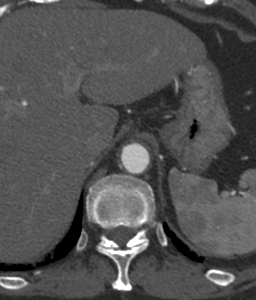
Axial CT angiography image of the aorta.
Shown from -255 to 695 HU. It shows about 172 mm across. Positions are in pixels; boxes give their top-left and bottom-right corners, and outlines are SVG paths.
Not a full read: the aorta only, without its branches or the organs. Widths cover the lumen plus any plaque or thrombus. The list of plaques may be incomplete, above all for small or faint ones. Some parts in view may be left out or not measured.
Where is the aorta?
x1=121 y1=144 x2=148 y2=173.
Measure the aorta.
Measuring 20 by 18 mm.
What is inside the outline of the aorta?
Lumen: about 430 HU.
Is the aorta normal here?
Not aneurysmal, dissected or narrowed.